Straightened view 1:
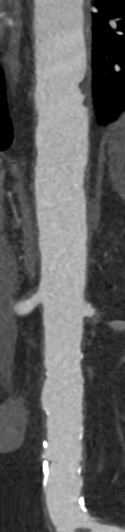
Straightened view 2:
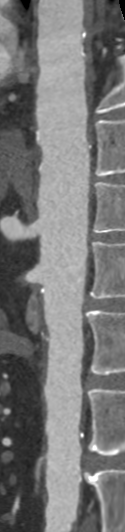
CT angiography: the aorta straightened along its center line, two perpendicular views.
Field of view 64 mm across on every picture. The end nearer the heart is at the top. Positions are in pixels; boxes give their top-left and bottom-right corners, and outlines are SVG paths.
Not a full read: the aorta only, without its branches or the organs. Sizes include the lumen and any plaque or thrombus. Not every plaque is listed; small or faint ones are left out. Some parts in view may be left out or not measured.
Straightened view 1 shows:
Aorta from the descending thoracic part to the abdominal part x1=31 y1=0 x2=93 y2=531: no aneurysm, dissection or stenosis, up to about 28 mm wide on this picture. Non-calcified wall material: outline M86 70L90 74L88 84L92 106L90 110L82 103L84 95L79 88V83Z; outline M85 169L89 172L87 193L84 191L83 184Z; outline M84 0H90L88 7L91 15L89 17L91 36L88 47L85 46L83 33L84 12L82 6Z. Calcified plaque: (x=45, y=444); (x=45, y=464); (x=48, y=413); (x=80, y=436); (x=81, y=501).
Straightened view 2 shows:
Aorta from the descending thoracic part to the abdominal part x1=31 y1=0 x2=93 y2=531: no aneurysm, dissection or stenosis, up to about 29 mm wide on this picture. Non-calcified wall material: (x=87, y=21); (x=89, y=74). Calcified plaque: (x=43, y=290); (x=81, y=435).
Impression:
No aneurysm, dissection or stenosis here. Atherosclerosis, with calcified and non-calcified wall material.